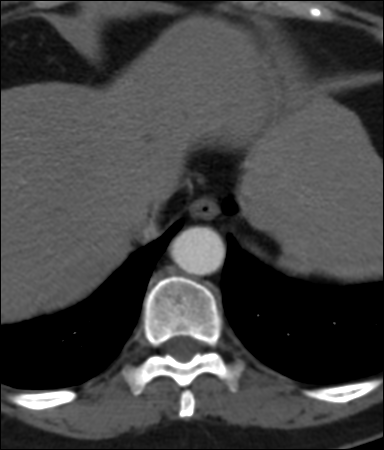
Transverse CT angiogram image through the chest.
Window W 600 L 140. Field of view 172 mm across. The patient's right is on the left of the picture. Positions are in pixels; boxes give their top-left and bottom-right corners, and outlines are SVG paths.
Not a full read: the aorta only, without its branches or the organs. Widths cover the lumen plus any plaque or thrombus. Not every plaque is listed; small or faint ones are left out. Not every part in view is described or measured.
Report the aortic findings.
Descending aorta: x1=173 y1=228 x2=222 y2=273
- finding: not aneurysmal, dissected or narrowed
- size: 22 x 20 mm